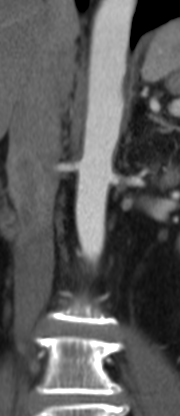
Coronal CT angiography reformat of the abdominal aorta.
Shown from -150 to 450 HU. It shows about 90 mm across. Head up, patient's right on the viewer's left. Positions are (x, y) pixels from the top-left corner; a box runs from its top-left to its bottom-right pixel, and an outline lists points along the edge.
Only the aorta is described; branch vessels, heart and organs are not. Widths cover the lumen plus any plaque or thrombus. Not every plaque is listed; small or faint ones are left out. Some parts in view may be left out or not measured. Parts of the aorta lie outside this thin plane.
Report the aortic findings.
Aorta from the descending thoracic part to the abdominal part outline (104, 0) (133, 0) (133, 8) (125, 73) (121, 79) (122, 113) (116, 152) (110, 162) (113, 178) (105, 201) (101, 252) (95, 258) (88, 258) (83, 255) (79, 240) (75, 194) (83, 138) (83, 107) (88, 105) (92, 33): not aneurysmal, dissected or narrowed, up to about 19 mm wide on this picture.